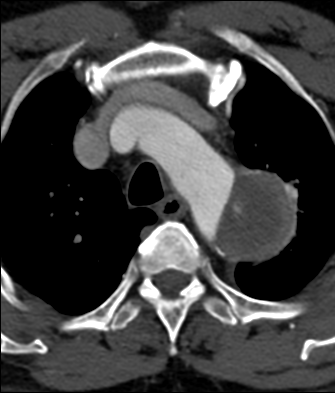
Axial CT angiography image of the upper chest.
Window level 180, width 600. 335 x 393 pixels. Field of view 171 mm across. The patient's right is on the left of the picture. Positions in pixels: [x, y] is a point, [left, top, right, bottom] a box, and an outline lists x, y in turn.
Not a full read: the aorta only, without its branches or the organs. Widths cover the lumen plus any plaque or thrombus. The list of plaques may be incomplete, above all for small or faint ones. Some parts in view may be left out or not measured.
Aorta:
Aortic arch outline [132, 103, 162, 103, 177, 117, 190, 123, 234, 170, 253, 174, 266, 172, 274, 177, 282, 187, 291, 214, 289, 242, 258, 260, 234, 264, 220, 248, 208, 241, 194, 222, 189, 205, 170, 183, 164, 169, 141, 150, 126, 150, 110, 129, 113, 111, 118, 106]: partly aneurysmal, cut lengthwise, about 43 mm wide. Contrast-filled lumen: [197, 172], near 300 HU. Non-calcified plaque or thrombus: outline [244, 172, 253, 174, 266, 172, 279, 182, 291, 214, 290, 240, 284, 247, 265, 257, 238, 264, 237, 258, 229, 257, 215, 242, 216, 233, 223, 220, 225, 207, 228, 205, 236, 176, 238, 173], near 40 HU.
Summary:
Aneurysm in part of the aortic arch.